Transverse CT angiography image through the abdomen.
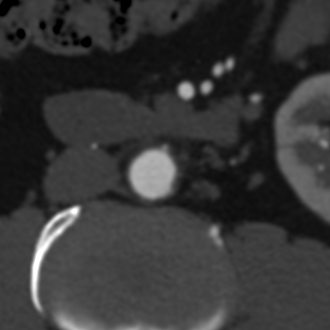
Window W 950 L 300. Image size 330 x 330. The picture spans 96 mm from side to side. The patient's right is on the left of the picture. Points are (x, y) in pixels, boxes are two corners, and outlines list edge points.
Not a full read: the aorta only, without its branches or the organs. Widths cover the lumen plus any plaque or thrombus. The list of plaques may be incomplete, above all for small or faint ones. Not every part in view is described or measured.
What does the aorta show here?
Abdominal aorta: outline (149, 148) (167, 148) (181, 167) (177, 190) (163, 200) (142, 198) (129, 183) (129, 165)
- finding: single lumen, without aneurysm or stenosis
- size: measuring 16 by 15 mm